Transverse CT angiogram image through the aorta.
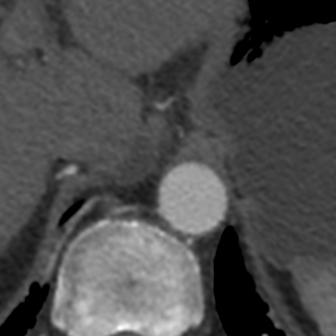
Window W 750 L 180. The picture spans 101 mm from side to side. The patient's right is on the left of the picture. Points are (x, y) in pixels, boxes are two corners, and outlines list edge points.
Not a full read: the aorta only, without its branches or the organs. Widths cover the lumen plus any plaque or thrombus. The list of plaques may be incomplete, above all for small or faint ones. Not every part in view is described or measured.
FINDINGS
Aorta (161, 165)-(224, 233): single lumen, without aneurysm or stenosis, diameter about 20 mm. Lumen: about 270 HU.
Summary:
No aneurysm, dissection or stenosis here.